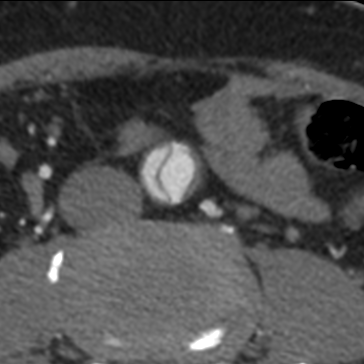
Axial CT angiogram image of the abdomen.
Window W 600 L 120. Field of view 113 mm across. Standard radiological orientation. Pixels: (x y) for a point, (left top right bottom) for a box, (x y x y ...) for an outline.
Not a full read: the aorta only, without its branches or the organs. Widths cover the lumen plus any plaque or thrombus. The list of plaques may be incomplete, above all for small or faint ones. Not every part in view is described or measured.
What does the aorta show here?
Abdominal aorta (145 144 194 199): dissection, measuring 18 by 15 mm. True lumen: (154 161), on the right side, about 250 HU. False lumen: outline (174 144 187 151 194 170 185 190 171 199 164 194 160 171), along the left wall, near 280 HU.